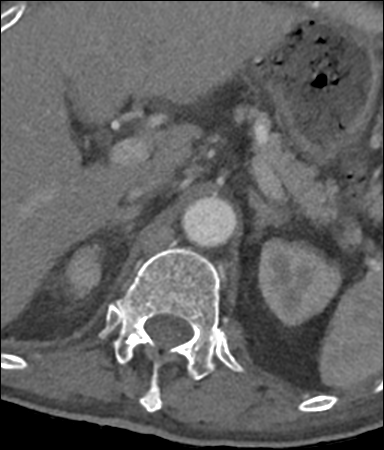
CT angiography of the abdomen, axial slice.
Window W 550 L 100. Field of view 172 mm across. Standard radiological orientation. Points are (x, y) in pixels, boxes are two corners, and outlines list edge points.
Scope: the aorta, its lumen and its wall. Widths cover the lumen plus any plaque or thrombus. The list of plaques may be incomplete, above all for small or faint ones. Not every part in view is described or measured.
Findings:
Abdominal aorta (182, 192)-(236, 246): single lumen, without aneurysm or stenosis, diameter about 25 mm.
Impression:
No aneurysm, dissection or stenosis here.